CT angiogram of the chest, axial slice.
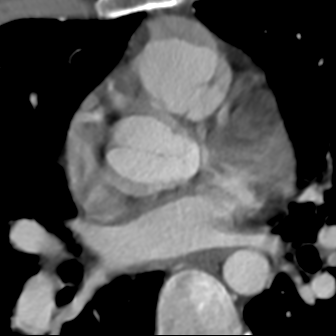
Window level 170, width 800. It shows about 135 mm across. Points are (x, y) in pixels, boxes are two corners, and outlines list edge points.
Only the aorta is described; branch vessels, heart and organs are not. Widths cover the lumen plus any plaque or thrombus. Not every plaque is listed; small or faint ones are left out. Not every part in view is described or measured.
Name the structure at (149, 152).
Contrast-filled lumen of the proximal ascending aorta.
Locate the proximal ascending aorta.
Outline (128, 117) (165, 119) (174, 126) (176, 132) (183, 132) (187, 136) (179, 176) (172, 186) (152, 190) (145, 183) (128, 183) (109, 164) (108, 154) (118, 146) (118, 127).
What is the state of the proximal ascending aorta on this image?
No aneurysm, dissection or stenosis.
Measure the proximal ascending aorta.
Diameter about 30 mm.
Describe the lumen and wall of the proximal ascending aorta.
Contrast-filled lumen: about 330 HU.
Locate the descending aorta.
Outline (242, 249) (255, 249) (267, 263) (267, 278) (252, 293) (237, 292) (223, 275) (226, 261).
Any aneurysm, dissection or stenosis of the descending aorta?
Not aneurysmal, dissected or narrowed.
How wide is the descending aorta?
18 x 18 mm.
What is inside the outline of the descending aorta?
Contrast-filled lumen: about 350 HU.